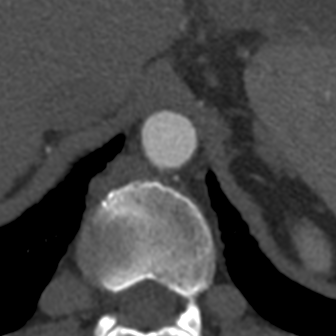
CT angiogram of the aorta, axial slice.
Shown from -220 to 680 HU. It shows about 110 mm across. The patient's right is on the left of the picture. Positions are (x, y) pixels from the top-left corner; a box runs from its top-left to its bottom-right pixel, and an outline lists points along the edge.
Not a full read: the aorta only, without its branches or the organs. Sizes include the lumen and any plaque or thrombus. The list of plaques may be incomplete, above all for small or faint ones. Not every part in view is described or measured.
Aorta:
Aorta (143, 112)-(193, 165): normal, 18 x 17 mm.
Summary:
Normal aorta here.